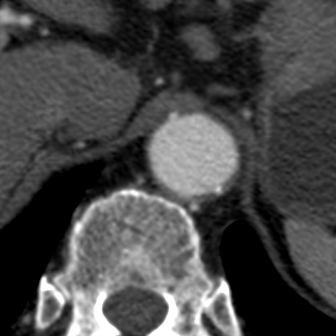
Transverse CT angiogram image through the aorta.
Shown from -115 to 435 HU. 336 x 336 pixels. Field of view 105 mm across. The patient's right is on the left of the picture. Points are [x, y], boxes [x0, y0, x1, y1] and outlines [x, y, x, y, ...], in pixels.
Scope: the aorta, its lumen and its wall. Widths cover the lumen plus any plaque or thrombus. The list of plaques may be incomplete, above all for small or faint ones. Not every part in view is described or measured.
Findings:
Aorta outline [171, 114, 204, 116, 230, 136, 237, 161, 217, 192, 180, 194, 156, 175, 152, 142]: no aneurysm, dissection or stenosis, about 26 mm across.
IMPRESSION
No aneurysm, dissection or stenosis here.